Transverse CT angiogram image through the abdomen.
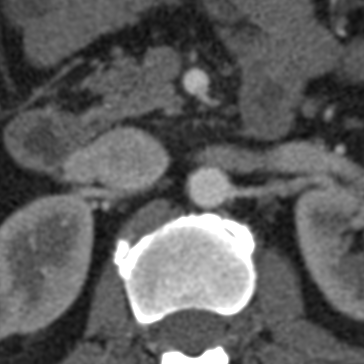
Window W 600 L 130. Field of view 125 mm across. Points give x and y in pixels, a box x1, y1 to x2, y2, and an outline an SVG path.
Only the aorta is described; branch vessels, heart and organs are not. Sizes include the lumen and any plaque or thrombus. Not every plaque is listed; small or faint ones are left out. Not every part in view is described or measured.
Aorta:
Abdominal aorta x1=191 y1=167 x2=229 y2=207: no aneurysm, dissection or stenosis, about 14 mm across.
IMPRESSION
No aneurysm, dissection or stenosis here.